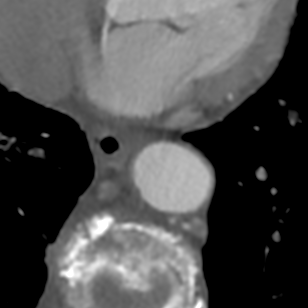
CT angiogram of the aorta, axial slice.
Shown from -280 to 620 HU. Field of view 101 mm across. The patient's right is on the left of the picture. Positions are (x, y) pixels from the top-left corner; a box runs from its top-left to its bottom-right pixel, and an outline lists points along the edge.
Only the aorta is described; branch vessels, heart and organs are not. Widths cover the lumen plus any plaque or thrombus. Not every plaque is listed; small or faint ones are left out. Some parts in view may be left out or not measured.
Aorta:
Aorta (136, 145)-(208, 209): no aneurysm, dissection or stenosis, 25 x 21 mm.
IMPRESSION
No aneurysm, dissection or stenosis here.